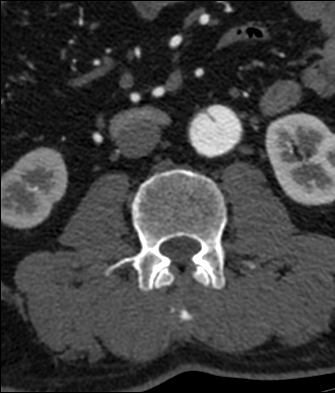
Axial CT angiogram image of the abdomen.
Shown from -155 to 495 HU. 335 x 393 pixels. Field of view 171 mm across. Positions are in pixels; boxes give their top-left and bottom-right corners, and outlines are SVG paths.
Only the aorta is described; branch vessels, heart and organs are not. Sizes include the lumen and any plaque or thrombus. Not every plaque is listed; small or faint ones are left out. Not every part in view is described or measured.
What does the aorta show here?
Abdominal aorta x1=189 y1=105 x2=241 y2=156: dissected, with a true and a false lumen, 28 x 25 mm. True lumen: outline M212 105L228 107L236 114L241 124L240 139L229 150L225 145L223 133L206 109Z, along the left anterior wall. False lumen: (x=206, y=136), on the right posterior side, near 380 HU.